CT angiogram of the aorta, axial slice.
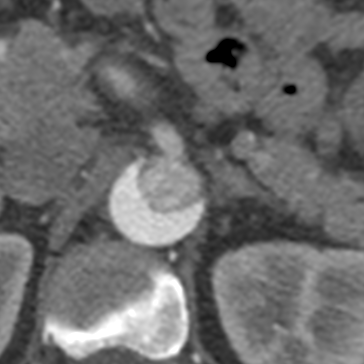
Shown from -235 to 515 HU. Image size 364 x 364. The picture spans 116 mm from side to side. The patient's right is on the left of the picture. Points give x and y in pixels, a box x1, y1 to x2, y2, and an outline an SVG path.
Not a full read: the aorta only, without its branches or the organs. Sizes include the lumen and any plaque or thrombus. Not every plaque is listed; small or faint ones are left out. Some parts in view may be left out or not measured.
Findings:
Aorta x1=109 y1=157 x2=204 y2=246: dissection, 30 x 28 mm. True lumen: outline M154 157H167L198 184L197 197L191 198L190 204L160 212L143 200L139 175L153 166Z, on the left anterior side, near 220 HU. False lumen: (x=138, y=220), along the right posterior wall, about 360 HU.
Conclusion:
Dissection of the aorta.